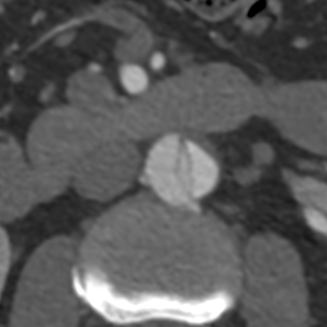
Transverse CT angiogram image through the abdomen.
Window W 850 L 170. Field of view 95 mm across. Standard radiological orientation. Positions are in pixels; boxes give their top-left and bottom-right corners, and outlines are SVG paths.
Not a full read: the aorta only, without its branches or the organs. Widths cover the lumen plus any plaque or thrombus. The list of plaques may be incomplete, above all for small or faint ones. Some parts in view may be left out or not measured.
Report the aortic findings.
Abdominal aorta: outline M167 136L192 141L215 162V183L194 204L164 200L147 176L149 153Z
- finding: dissection
- size: 21 x 19 mm
- true lumen: outline M187 141L215 162V183L202 194L191 186L179 162V153L186 149Z, on the left side, near 320 HU
- false lumen: outline M167 136H176V160L198 194L188 203L164 200L147 176L149 153Z, on the right side, about 280 HU